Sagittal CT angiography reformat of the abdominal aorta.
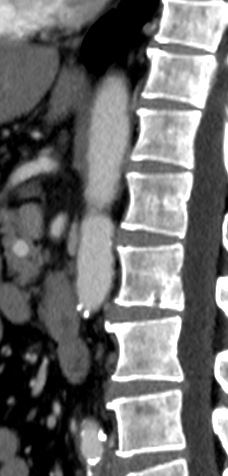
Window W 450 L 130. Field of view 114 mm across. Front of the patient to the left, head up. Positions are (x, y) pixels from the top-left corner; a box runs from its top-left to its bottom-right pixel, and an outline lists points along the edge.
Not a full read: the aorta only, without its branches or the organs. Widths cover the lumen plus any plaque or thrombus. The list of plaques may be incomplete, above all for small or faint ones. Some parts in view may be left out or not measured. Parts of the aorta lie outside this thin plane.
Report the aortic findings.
Aorta from the diaphragm to the abdominal part outline (103, 78) (130, 78) (121, 85) (133, 106) (134, 131) (121, 155) (118, 199) (108, 212) (115, 235) (110, 252) (118, 260) (114, 284) (107, 288) (113, 291) (85, 315) (76, 307) (80, 298) (72, 296) (71, 283) (79, 278) (82, 218) (91, 212) (86, 199) (91, 128) (108, 83): single lumen, without aneurysm or stenosis, cut off-center by this plane. Non-calcified plaque or thrombus: (75, 293); (104, 210); (130, 119). Wall calcification: (79, 307); (86, 314).
Abdominal aorta (73, 427)-(110, 452): single lumen, without aneurysm or stenosis, cut off-center by this plane. Contrast-filled lumen: (91, 442), near 220 HU. Non-calcified plaque or thrombus: outline (77, 434) (82, 438) (81, 452) (75, 451) (76, 440) (73, 436); (106, 446). Wall calcification: (102, 436).